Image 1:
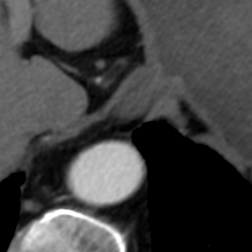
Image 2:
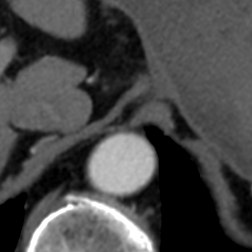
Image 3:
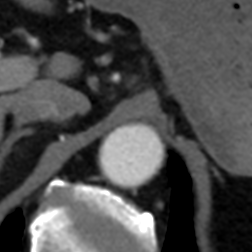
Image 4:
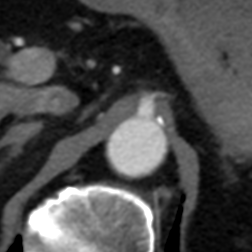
Axial CT angiography series of the aorta from top to bottom.
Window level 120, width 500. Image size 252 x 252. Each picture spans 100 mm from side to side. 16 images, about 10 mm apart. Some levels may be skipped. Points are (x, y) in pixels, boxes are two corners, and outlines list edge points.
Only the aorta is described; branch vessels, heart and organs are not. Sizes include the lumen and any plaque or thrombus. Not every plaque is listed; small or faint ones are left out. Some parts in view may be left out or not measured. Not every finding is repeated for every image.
Image 4. Aorta outline (137, 112) (155, 112) (163, 117) (166, 151) (149, 173) (128, 176) (115, 170) (112, 165) (107, 155) (108, 136) (120, 122): single lumen, without aneurysm or stenosis, measuring 28 by 22 mm. Wall calcification: (160, 120), along the left anterior wall.
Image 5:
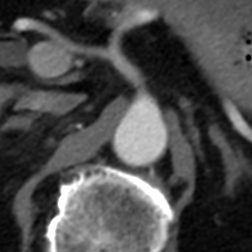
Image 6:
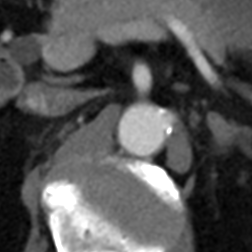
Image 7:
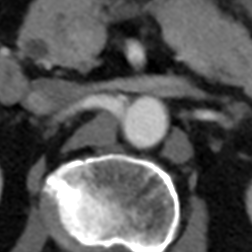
Image 7. Abdominal aorta outline (143, 96) (156, 98) (163, 105) (166, 129) (156, 143) (146, 148) (137, 148) (123, 132) (122, 115) (130, 102): no aneurysm, dissection or stenosis, 21 x 18 mm.
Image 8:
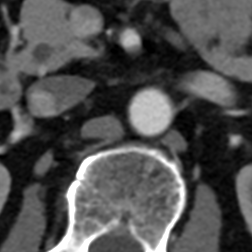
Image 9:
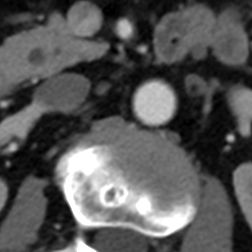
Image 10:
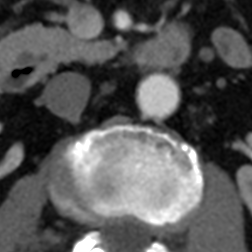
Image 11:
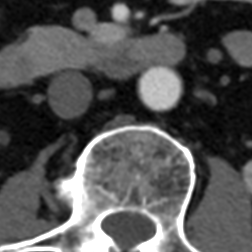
Image 11. Abdominal aorta outline (151, 66) (166, 66) (180, 80) (180, 93) (168, 109) (152, 109) (140, 97) (140, 77): no aneurysm, dissection or stenosis, measuring 18 by 17 mm.
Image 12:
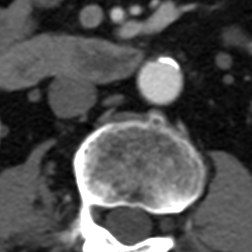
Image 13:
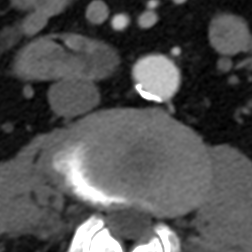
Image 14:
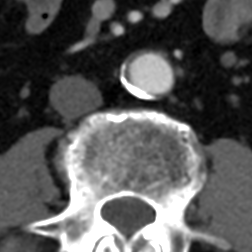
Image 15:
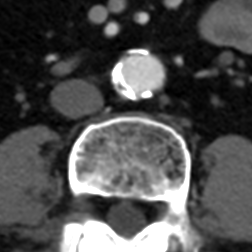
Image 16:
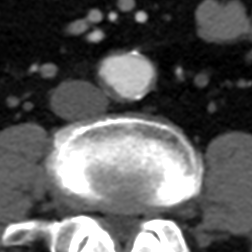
Image 13. Abdominal aorta outline (151, 54) (170, 56) (178, 70) (178, 85) (164, 101) (145, 101) (135, 90) (134, 66): no aneurysm, dissection or stenosis, diameter about 19 mm. Wall calcification: (144, 94), on the posterior side.
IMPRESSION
No aneurysm, dissection or stenosis on these images. Atherosclerosis, with aortic wall calcification.